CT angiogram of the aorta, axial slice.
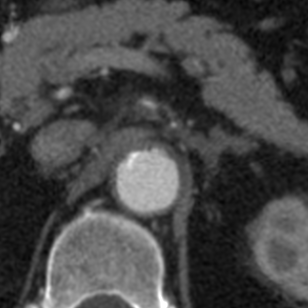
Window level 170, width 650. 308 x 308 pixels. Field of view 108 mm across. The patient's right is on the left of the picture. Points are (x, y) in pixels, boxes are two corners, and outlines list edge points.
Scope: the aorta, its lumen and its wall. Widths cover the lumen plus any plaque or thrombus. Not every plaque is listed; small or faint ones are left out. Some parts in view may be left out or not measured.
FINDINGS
Aorta (110, 143)-(186, 210): single lumen, without aneurysm or stenosis, measuring 27 by 24 mm. Lumen: outline (145, 152) (174, 162) (178, 185) (174, 199) (166, 207) (135, 210) (120, 199) (117, 169) (120, 164) (125, 164) (126, 175) (136, 173) (136, 161) (143, 160), about 300 HU. Non-calcified plaque or thrombus: outline (126, 147) (130, 148) (130, 153) (115, 170) (117, 188) (112, 189) (112, 162), on the right side; (145, 147), on the anterior side; outline (166, 147) (180, 158) (184, 166) (186, 183) (182, 193) (177, 192) (177, 170) (175, 162) (166, 157), on the left side. Wall calcification: (134, 155), on the right anterior side.
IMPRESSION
No aneurysm, dissection or stenosis here. Calcified and non-calcified wall material.